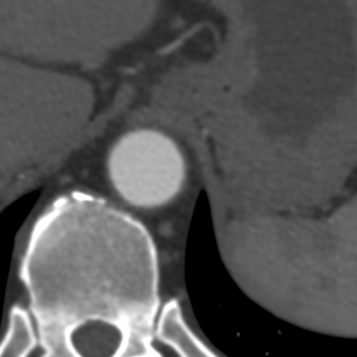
Axial CT angiography image of the aorta.
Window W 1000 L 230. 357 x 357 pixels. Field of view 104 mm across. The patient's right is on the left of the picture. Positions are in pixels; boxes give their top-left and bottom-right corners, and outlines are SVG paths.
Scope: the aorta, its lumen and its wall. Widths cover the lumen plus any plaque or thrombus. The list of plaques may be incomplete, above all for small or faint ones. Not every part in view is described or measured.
Findings:
Aorta x1=108 y1=129 x2=183 y2=206: no aneurysm, dissection or stenosis, measuring 23 by 22 mm.
Impression:
No aneurysm, dissection or stenosis here.